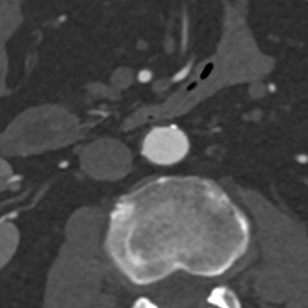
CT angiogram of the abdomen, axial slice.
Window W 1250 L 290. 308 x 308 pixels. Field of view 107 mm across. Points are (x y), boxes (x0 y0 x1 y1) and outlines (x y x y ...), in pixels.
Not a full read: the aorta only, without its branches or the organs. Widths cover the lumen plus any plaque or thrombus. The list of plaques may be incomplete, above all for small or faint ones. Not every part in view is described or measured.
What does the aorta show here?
Abdominal aorta (144 128 186 164): no aneurysm, dissection or stenosis, measuring 16 by 13 mm.